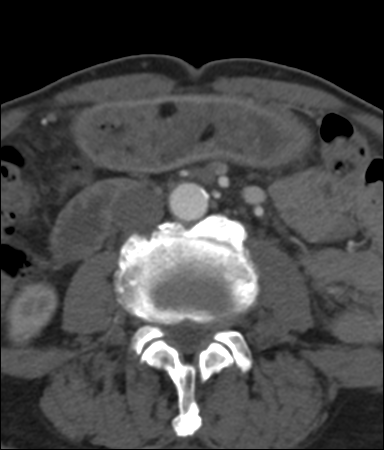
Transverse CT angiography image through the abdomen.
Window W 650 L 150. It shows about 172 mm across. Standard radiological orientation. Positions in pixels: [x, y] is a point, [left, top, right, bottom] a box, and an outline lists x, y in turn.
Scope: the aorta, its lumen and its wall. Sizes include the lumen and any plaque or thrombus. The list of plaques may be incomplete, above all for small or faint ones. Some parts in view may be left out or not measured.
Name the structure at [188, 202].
Lumen of the abdominal aorta.
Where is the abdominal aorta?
Outline [180, 185, 194, 185, 206, 192, 206, 207, 197, 218, 180, 218, 173, 211, 171, 195].
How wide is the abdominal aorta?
Measuring 17 by 16 mm.
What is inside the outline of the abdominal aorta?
Lumen: about 250 HU. Wall calcification: [203, 192], on the left anterior side.
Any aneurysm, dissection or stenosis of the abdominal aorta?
Not aneurysmal, dissected or narrowed.